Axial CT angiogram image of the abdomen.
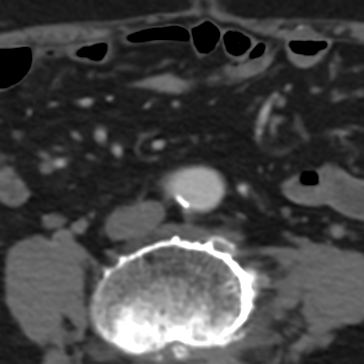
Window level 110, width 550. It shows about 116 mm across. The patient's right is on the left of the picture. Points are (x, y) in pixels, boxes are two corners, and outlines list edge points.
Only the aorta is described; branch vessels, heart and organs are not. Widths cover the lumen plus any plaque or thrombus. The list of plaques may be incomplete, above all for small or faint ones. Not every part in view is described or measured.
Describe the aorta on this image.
Abdominal aorta: (175, 165)-(224, 212)
- finding: not aneurysmal, dissected or narrowed
- size: about 16 mm across
- lumen: (201, 190), near 190 HU
- calcified plaque: (184, 203), along the right posterior wall